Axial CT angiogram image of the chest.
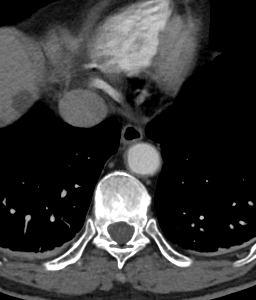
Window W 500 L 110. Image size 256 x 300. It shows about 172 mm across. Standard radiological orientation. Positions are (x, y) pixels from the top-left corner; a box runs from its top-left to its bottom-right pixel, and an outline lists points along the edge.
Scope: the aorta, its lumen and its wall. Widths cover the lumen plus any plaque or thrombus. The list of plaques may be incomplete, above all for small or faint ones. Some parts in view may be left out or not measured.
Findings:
Descending thoracic aorta (128, 144)-(158, 173): not aneurysmal, dissected or narrowed, 21 x 20 mm. Patent lumen: about 210 HU.
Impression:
No aneurysm, dissection or stenosis here.